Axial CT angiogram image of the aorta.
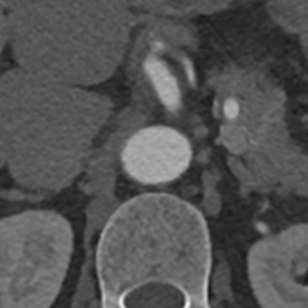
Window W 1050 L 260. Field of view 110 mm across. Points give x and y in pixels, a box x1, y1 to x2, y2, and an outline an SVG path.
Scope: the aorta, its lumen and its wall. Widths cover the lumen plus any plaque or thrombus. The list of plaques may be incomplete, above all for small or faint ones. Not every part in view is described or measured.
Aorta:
Aorta x1=122 y1=126 x2=191 y2=183: single lumen, without aneurysm or stenosis, 25 x 20 mm.
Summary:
No aneurysm, dissection or stenosis here.